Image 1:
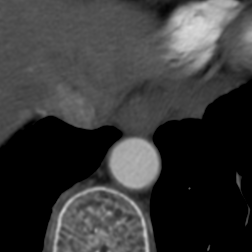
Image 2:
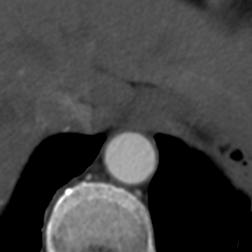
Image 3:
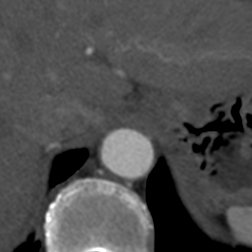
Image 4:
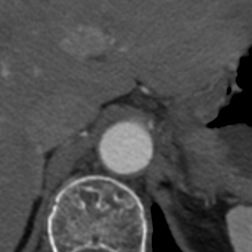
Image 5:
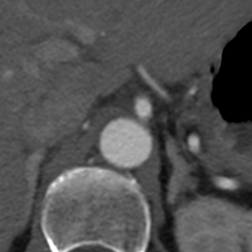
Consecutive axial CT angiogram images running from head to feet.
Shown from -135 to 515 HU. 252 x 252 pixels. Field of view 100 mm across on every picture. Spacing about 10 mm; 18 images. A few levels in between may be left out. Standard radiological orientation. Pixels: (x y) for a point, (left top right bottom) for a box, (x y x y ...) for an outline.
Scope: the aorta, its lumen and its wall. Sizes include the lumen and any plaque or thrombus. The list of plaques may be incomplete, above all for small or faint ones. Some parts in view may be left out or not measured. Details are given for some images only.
Image 3. Aorta (100 128 153 177): single lumen, without aneurysm or stenosis, diameter about 21 mm.
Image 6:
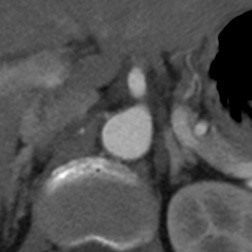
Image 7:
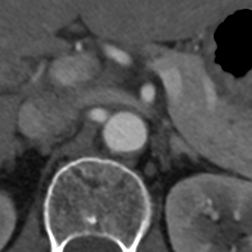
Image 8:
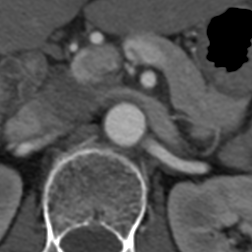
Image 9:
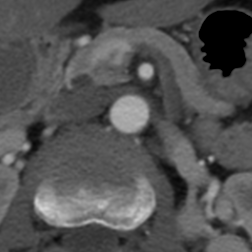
Image 8. Abdominal aorta (105 102 146 145): no aneurysm, dissection or stenosis, about 17 mm across.
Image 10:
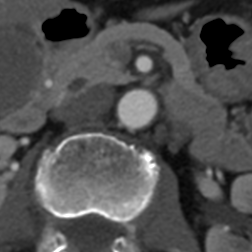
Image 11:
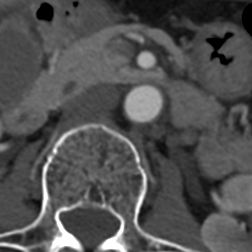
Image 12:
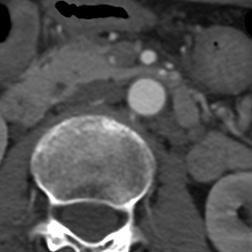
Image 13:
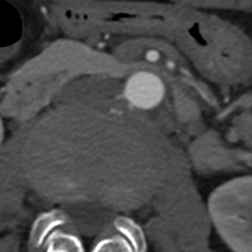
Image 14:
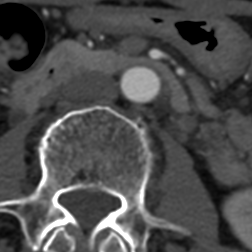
Image 13. Abdominal aorta (123 69 165 108): single lumen, without aneurysm or stenosis, diameter about 16 mm.
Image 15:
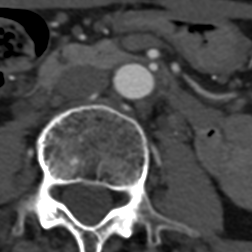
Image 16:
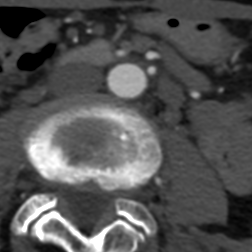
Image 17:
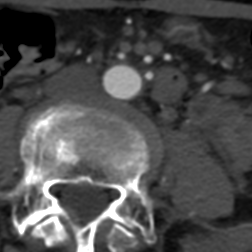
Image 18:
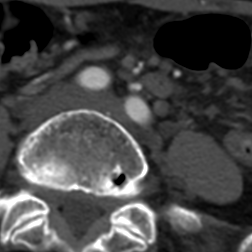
Image 16. Abdominal aorta (107 64 146 98): single lumen, without aneurysm or stenosis, 16 x 14 mm.
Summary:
No aneurysm, dissection or stenosis on these images.